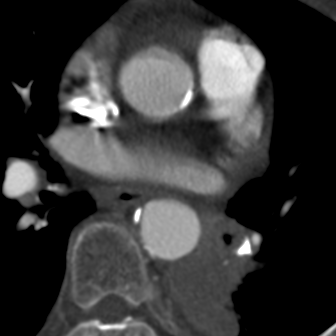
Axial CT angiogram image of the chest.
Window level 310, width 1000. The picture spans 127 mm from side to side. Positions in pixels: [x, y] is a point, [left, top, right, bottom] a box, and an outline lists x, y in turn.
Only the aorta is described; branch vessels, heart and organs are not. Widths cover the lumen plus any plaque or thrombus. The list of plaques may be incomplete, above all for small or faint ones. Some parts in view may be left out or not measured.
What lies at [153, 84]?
Patent lumen of the ascending aorta.
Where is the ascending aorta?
Outline [157, 52, 176, 57, 191, 72, 193, 79, 189, 101, 180, 110, 168, 115, 149, 115, 137, 108, 122, 91, 122, 69, 134, 57].
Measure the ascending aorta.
Measuring 28 by 24 mm.
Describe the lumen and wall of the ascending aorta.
Patent lumen: about 390 HU. Calcified plaque: [187, 98], on the left posterior side.
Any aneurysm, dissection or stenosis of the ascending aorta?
Not aneurysmal, dissected or narrowed.
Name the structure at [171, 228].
Patent lumen of the descending thoracic aorta.
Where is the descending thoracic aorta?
Outline [145, 201, 180, 203, 196, 216, 198, 237, 189, 252, 178, 257, 160, 257, 144, 247, 142, 227, 133, 220, 133, 211].
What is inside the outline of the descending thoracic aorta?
Patent lumen: near 450 HU. Calcified plaque: [137, 214], along the right anterior wall.
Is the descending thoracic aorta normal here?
Not aneurysmal, dissected or narrowed.
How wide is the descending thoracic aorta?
Measuring 26 by 21 mm.